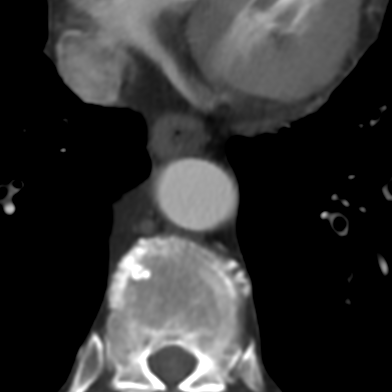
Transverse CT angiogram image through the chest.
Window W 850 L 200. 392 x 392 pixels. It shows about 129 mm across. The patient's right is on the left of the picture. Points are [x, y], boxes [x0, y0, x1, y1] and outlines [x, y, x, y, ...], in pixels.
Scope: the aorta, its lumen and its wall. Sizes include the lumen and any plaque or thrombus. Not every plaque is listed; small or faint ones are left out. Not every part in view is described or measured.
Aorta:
Descending thoracic aorta outline [179, 161, 208, 163, 231, 184, 231, 208, 210, 227, 185, 227, 173, 221, 160, 206, 160, 180, 164, 172]: single lumen, without aneurysm or stenosis, 25 x 22 mm.
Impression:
No aneurysm, dissection or stenosis here.